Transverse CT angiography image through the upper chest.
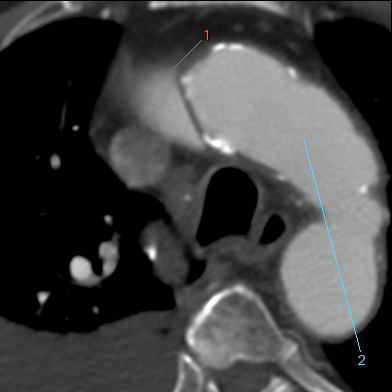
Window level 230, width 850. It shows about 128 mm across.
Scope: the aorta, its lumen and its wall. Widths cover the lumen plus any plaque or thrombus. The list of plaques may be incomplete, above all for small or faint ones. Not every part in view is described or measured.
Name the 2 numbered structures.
1. Non-calcified plaque or thrombus in the aortic arch.
2. Patent lumen of the aortic arch.
Aneurysm in part of the aortic arch. Aortic wall calcification.